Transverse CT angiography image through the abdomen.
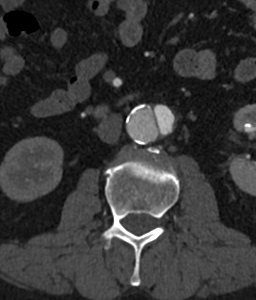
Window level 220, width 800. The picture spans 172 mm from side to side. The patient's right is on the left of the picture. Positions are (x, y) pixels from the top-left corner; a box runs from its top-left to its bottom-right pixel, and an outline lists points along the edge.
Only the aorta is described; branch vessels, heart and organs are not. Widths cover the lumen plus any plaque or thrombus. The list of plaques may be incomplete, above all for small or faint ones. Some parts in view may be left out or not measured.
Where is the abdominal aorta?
Outline (141, 104) (166, 106) (173, 115) (172, 131) (170, 133) (160, 134) (146, 144) (138, 144) (135, 142) (127, 130) (126, 119) (130, 112).
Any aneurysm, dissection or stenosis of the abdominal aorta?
Dissection, with two lumens.
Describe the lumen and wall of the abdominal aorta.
True lumen: outline (156, 105) (166, 106) (173, 115) (172, 127) (166, 134) (162, 134) (158, 131) (158, 118) (155, 115) (154, 109), along the left wall. False lumen: (142, 126), along the right posterior wall, about 250 HU. Calcified plaque: (134, 110), along the right anterior wall; (139, 142), on the right posterior side.
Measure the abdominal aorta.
Measuring 33 by 26 mm.